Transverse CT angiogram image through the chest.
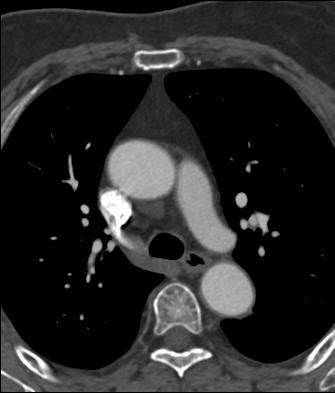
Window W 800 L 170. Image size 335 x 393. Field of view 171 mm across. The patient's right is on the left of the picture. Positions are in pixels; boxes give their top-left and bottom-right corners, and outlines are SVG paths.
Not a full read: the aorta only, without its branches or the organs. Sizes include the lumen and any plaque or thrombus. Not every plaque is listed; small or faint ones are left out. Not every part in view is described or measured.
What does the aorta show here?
Ascending aorta outline M127 143L152 145L168 159L172 165L173 177L172 184L167 190L153 197H138L127 194L111 178V156L121 145Z: no aneurysm, dissection or stenosis, about 27 mm wide, cut at a slant.
Descending aorta outline M217 265L235 267L248 282L251 289V301L238 313L219 311L211 306L203 294V279Z: single lumen, without aneurysm or stenosis, 27 x 23 mm.